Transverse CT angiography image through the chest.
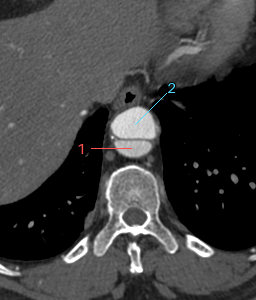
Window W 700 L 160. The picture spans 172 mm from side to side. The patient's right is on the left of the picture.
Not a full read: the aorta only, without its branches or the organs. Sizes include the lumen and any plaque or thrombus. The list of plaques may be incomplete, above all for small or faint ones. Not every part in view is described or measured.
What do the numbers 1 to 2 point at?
1. True lumen of the descending aorta.
2. False lumen of the descending aorta.
Dissection of the descending aorta.